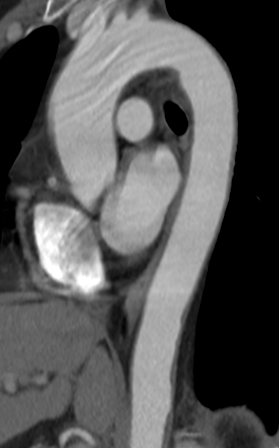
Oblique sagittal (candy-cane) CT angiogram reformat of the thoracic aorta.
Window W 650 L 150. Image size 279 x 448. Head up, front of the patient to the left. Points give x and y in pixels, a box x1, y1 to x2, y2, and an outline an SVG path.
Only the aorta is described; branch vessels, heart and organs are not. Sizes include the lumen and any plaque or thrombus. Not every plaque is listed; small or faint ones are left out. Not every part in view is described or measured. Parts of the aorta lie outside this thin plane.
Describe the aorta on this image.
Aorta from the ascending part to the descending thoracic part x1=49 y1=11 x2=234 y2=447: no dissection or stenosis seen.